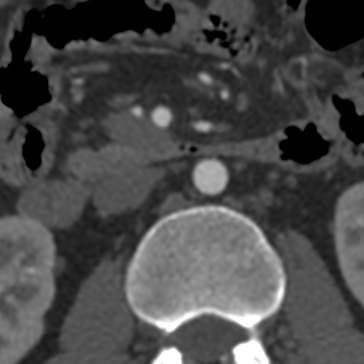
Axial CT angiography image of the abdomen.
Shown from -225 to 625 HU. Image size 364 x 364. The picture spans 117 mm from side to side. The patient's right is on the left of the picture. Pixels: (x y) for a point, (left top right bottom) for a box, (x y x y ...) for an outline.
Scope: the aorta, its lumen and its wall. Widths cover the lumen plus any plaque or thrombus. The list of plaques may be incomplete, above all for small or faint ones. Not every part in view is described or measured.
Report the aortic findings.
Abdominal aorta: (195 161 225 192)
- finding: no aneurysm, dissection or stenosis
- size: measuring 10 by 10 mm
- patent lumen: near 350 HU